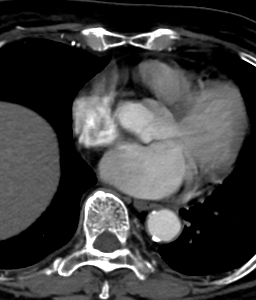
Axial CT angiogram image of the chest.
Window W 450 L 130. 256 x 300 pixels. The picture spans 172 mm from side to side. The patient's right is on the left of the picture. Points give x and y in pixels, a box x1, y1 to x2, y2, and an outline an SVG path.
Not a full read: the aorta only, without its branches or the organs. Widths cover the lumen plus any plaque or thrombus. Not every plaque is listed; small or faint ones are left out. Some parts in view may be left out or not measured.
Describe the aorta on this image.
Descending aorta: x1=146 y1=209 x2=181 y2=241
- finding: not aneurysmal, dissected or narrowed
- size: diameter about 23 mm
- lumen: about 240 HU
- wall calcification: (x=155, y=239), on the right posterior side